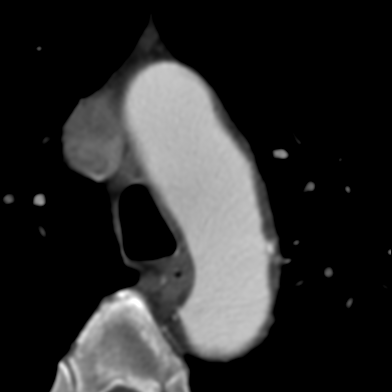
Transverse CT angiogram image through the upper chest.
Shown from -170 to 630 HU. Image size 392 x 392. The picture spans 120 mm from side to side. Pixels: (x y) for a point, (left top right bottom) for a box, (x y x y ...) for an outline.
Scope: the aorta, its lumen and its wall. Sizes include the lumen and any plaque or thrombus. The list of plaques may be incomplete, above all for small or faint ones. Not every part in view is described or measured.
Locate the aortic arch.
Outline (161 63 181 67 203 87 212 116 249 168 258 229 275 242 275 256 265 264 265 316 256 332 236 350 203 350 187 332 183 307 194 294 196 260 185 227 150 173 141 142 130 124 130 88 149 67).
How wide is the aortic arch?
Seen along its length, about 26 mm in width.
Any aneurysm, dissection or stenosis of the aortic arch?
Not aneurysmal, dissected or narrowed.
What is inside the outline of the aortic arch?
Patent lumen: near 410 HU.